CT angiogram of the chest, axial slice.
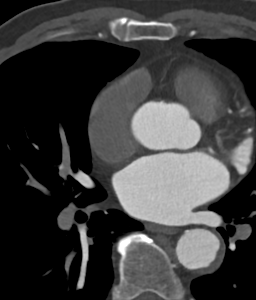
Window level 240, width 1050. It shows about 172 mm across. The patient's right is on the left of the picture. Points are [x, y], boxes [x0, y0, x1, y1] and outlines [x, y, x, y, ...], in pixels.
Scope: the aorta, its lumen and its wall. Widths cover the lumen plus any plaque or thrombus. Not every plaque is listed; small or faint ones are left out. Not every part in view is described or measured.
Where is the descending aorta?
[176, 229, 220, 269].
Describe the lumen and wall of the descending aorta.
Contrast-filled lumen: near 430 HU. Non-calcified plaque or thrombus: [217, 257], along the left posterior wall.
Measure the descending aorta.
30 x 28 mm.
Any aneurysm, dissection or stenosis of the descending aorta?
Single lumen, without aneurysm or stenosis.